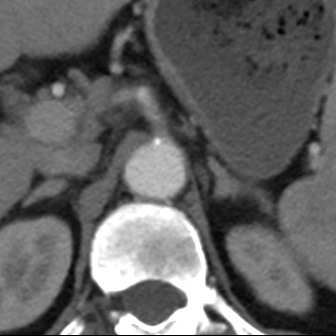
Transverse CT angiogram image through the aorta.
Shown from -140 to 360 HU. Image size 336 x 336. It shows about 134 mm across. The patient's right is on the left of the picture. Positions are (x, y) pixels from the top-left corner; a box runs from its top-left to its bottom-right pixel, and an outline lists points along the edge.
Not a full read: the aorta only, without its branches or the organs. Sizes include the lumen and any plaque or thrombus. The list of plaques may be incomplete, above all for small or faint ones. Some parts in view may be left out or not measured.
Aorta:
Aorta (127, 138)-(183, 196): not aneurysmal, dissected or narrowed, about 23 mm across. Calcified plaque: (157, 141), along the anterior wall.
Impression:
No aneurysm, dissection or stenosis here. Atherosclerosis, with calcified plaque.